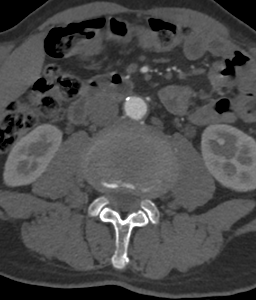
CT angiography of the abdomen, axial slice.
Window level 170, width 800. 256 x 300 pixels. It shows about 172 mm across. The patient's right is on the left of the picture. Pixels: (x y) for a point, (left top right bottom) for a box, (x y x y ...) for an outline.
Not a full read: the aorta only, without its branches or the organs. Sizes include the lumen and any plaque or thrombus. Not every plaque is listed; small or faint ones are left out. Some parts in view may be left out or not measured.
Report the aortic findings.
Abdominal aorta (125 96 148 118): not aneurysmal, dissected or narrowed, diameter about 16 mm. Contrast-filled lumen: outline (133 97 140 98 146 106 146 110 140 118 133 118 126 113 125 103 130 101). Wall calcification: (128 98), along the right anterior wall.